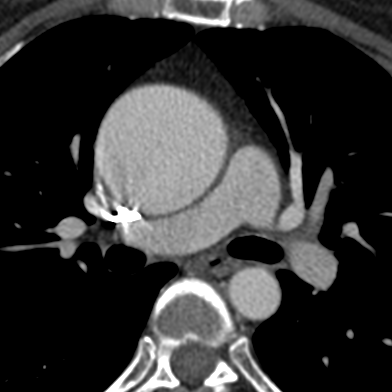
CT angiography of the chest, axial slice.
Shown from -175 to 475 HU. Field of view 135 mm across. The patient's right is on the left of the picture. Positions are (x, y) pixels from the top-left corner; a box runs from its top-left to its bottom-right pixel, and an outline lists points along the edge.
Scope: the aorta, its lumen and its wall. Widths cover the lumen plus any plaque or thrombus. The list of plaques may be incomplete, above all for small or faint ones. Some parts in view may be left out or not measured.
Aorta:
Ascending aorta (96, 84)-(227, 214): aneurysmal, about 46 mm across.
Descending thoracic aorta (228, 268)-(280, 319): not aneurysmal, dissected or narrowed, measuring 19 by 17 mm.
Conclusion:
Aneurysm of the ascending aorta.